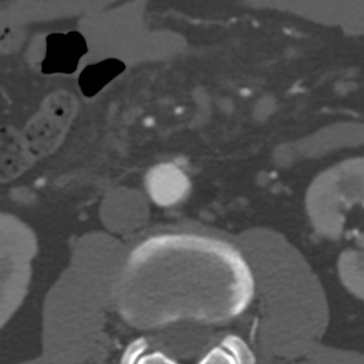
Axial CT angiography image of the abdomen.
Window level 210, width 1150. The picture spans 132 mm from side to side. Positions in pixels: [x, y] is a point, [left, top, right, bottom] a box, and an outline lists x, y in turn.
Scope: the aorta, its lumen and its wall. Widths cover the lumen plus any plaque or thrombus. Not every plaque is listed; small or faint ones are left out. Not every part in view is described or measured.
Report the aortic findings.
Abdominal aorta [145, 161, 191, 206]: not aneurysmal, dissected or narrowed, diameter about 17 mm. Patent lumen: outline [174, 162, 187, 178, 189, 187, 176, 202, 159, 204, 149, 193, 147, 175, 158, 165].